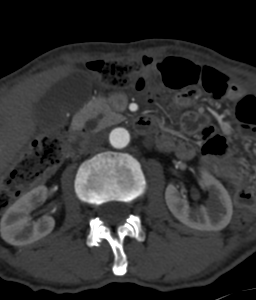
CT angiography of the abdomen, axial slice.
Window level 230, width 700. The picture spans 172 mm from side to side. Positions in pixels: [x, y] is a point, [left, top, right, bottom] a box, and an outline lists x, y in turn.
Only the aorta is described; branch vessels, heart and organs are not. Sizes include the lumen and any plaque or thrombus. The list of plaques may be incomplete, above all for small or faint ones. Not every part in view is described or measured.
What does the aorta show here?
Abdominal aorta [110, 128, 129, 147]: not aneurysmal, dissected or narrowed, 14 x 13 mm.